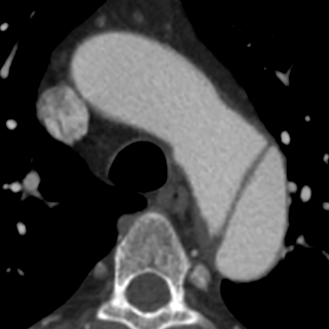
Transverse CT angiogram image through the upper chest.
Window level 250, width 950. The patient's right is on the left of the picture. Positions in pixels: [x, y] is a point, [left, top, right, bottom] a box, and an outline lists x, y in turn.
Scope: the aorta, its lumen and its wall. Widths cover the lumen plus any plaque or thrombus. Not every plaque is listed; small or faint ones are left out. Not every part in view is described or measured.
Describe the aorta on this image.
Aortic arch outline [109, 32, 137, 34, 174, 50, 211, 83, 231, 110, 278, 150, 289, 198, 282, 256, 258, 277, 226, 277, 214, 265, 214, 255, 200, 246, 194, 189, 175, 161, 173, 147, 143, 127, 105, 116, 83, 99, 72, 77, 74, 53, 83, 41]: partly dissected. True lumen: [150, 90], about 400 HU. False lumen: [254, 234], near 400 HU. Non-calcified plaque or thrombus: outline [199, 217, 206, 223, 210, 239, 213, 236, 221, 237, 215, 251, 203, 249, 198, 242], about 50 HU.